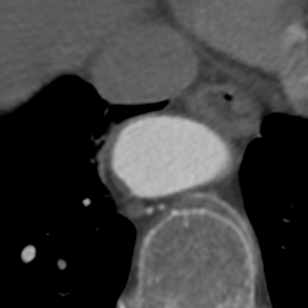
Transverse CT angiography image through the chest.
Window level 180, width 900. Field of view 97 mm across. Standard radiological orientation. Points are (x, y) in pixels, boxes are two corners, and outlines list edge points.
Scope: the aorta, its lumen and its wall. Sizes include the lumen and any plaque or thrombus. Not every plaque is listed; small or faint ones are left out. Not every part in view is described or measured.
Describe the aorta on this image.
Descending aorta: outline (144, 118) (181, 118) (202, 124) (223, 143) (226, 163) (211, 178) (183, 189) (157, 195) (135, 193) (114, 170) (114, 148) (120, 133) (129, 124)
- finding: no aneurysm, dissection or stenosis
- size: short axis about 24 mm (oblique cut)